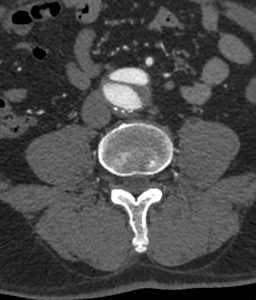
CT angiogram of the abdomen, axial slice.
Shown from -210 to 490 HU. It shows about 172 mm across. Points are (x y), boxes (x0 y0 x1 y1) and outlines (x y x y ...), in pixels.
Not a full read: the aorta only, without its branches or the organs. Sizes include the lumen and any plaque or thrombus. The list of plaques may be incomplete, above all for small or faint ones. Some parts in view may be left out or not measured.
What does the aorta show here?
Abdominal aorta (102 68 148 113): dissection, with two lumens, short axis about 29 mm (oblique cut). True lumen: outline (122 68 141 69 147 74 148 82 144 86 138 86 130 83 125 84 122 81 109 78 109 75 113 71), along the anterior wall, about 390 HU. False lumen: (120 95), along the right posterior wall, near 380 HU.